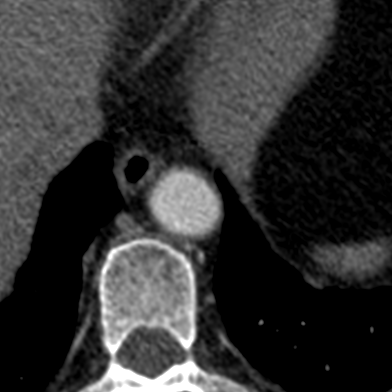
Transverse CT angiogram image through the chest.
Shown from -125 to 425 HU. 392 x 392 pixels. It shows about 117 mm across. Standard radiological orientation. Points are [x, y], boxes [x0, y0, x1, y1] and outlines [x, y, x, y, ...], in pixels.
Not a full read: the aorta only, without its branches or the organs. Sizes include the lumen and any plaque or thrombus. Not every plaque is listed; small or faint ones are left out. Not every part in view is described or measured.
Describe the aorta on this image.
Descending thoracic aorta: [151, 172, 217, 233]
- finding: single lumen, without aneurysm or stenosis
- size: 21 x 18 mm